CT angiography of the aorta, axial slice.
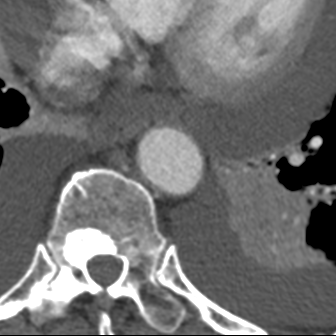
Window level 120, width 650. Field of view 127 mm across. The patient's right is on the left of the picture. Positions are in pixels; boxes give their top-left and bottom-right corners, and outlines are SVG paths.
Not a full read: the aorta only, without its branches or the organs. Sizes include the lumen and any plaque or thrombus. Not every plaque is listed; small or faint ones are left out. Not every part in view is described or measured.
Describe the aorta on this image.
Aorta x1=141 y1=130 x2=200 y2=191: single lumen, without aneurysm or stenosis, 25 x 21 mm. Patent lumen: near 250 HU.